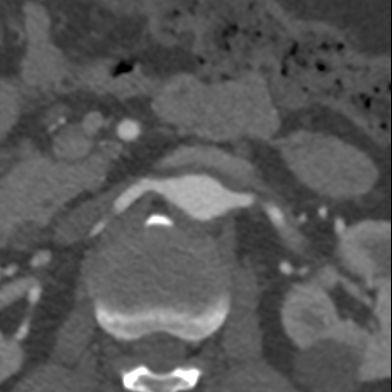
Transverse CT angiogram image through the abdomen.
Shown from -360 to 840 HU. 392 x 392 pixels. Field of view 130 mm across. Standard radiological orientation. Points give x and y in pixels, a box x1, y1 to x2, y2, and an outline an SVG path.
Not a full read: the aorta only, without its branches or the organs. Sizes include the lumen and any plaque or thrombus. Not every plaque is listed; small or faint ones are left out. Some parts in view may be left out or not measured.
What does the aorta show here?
Abdominal aorta outline M185 174H205L230 193L228 207L207 228H187L174 215L170 189L172 183Z: not aneurysmal, dissected or narrowed, measuring 20 by 19 mm. Lumen: (x=200, y=196). Non-calcified plaque or thrombus: outline M175 208L193 219H213L214 223L201 230L187 228L177 220Z, on the posterior side.